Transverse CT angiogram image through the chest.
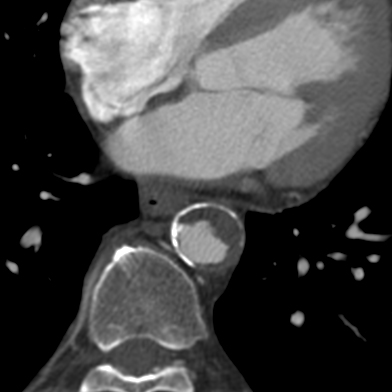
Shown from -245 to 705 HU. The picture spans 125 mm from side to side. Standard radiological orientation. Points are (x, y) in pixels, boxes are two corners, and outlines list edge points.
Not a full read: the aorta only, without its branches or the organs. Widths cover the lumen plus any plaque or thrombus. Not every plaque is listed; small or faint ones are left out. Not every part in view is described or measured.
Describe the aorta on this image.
Descending aorta (172, 200)-(244, 266): non-enhancing wall thickening beside a narrowed lumen, measuring 24 by 21 mm. Patent lumen: (199, 245), on the right posterior side, 35% of the cross-section. Wall thickening: (224, 226), on the left anterior side, near 10 HU. Calcified plaque: (174, 233), on the right side.